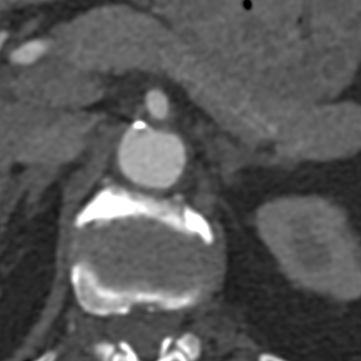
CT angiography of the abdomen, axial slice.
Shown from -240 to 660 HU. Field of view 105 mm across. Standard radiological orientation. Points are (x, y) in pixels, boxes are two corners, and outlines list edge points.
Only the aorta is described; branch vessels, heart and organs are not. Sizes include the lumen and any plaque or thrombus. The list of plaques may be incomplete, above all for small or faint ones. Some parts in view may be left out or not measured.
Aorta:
Abdominal aorta (118, 121)-(184, 187): not aneurysmal, dissected or narrowed, 21 x 18 mm. Wall calcification: (139, 125), along the anterior wall.
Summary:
No aneurysm, dissection or stenosis here. Atherosclerosis, with calcified plaque.